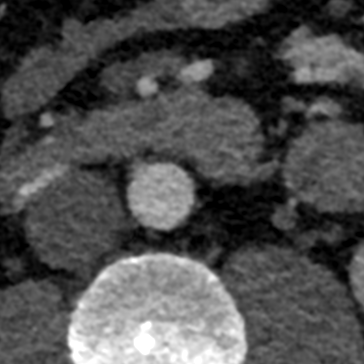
Transverse CT image through the abdomen.
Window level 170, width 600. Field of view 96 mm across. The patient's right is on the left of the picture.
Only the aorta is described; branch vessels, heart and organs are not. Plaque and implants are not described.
In view: abdominal aorta.
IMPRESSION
This is an arterial-phase CT angiogram. Attenuation in the aorta is near 240 HU. Normal aorta.